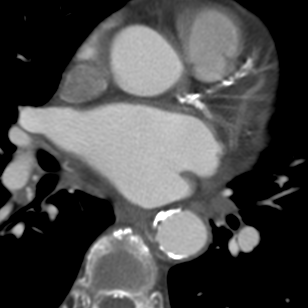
Transverse CT angiogram image through the chest.
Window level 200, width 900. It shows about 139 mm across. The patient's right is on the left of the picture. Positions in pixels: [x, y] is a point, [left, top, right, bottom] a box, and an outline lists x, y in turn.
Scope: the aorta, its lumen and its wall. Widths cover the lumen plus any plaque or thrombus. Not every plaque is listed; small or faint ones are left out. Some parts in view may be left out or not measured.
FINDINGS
Proximal ascending aorta outline [129, 22, 144, 22, 154, 27, 176, 49, 181, 59, 181, 74, 172, 88, 160, 94, 134, 94, 116, 80, 112, 72, 110, 41, 115, 31]: not aneurysmal, dissected or narrowed, diameter about 33 mm. Lumen: about 400 HU.
Descending thoracic aorta outline [174, 206, 194, 212, 203, 221, 207, 230, 206, 243, 186, 259, 170, 259, 155, 241, 156, 228, 152, 224, 152, 218, 159, 211, 167, 211]: not aneurysmal, dissected or narrowed, diameter about 24 mm. Lumen: outline [185, 209, 194, 212, 203, 221, 207, 230, 206, 243, 190, 256, 167, 250, 163, 244, 155, 241, 157, 225], near 390 HU. Wall calcification: [160, 215], along the right anterior wall; [175, 256], on the posterior side.
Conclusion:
No aneurysm, dissection or stenosis here. Aortic wall calcification.